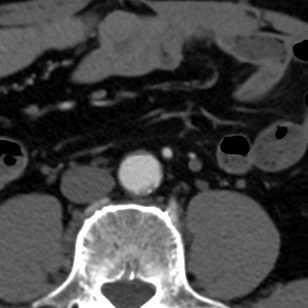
CT angiogram of the abdomen, axial slice.
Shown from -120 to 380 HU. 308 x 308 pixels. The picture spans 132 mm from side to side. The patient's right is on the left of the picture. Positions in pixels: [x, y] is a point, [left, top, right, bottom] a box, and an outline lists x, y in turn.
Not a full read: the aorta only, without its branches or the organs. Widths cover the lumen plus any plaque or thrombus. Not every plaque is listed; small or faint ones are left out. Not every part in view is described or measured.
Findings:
Abdominal aorta [121, 150, 160, 196]: no aneurysm, dissection or stenosis, 20 x 17 mm. Non-calcified wall material: [142, 192], on the posterior side.
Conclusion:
No aneurysm, dissection or stenosis here. Atherosclerosis, with non-calcified plaque or thrombus.